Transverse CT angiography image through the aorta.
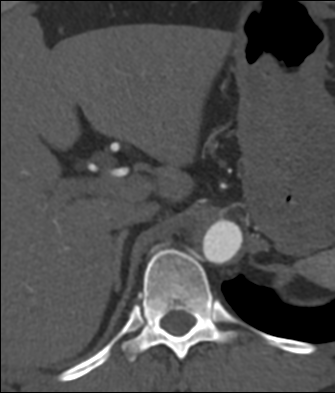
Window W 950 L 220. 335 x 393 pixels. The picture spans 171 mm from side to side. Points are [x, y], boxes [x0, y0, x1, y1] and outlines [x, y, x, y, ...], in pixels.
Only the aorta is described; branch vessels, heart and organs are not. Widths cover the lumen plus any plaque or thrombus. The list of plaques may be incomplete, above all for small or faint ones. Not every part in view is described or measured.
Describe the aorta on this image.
Aorta [191, 212, 241, 262]: non-enhancing wall thickening beside the lumen, diameter about 26 mm. Contrast-filled lumen: outline [221, 219, 237, 225, 241, 233, 241, 243, 236, 253, 228, 260, 215, 262, 210, 261, 204, 255, 203, 239, 208, 228], along the left posterior wall, taking 65% of the vessel's area, about 430 HU. Wall thickening: outline [214, 212, 225, 214, 231, 219, 221, 218, 207, 228, 202, 239, 203, 255, 201, 256, 194, 248, 191, 235, 195, 224, 203, 216], on the right anterior side.